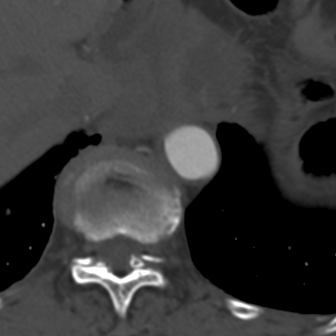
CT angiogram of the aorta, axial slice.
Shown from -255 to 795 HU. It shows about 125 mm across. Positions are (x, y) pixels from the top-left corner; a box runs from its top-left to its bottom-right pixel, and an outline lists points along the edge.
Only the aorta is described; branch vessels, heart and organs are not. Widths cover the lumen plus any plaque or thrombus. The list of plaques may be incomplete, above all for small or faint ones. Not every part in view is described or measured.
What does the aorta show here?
[{"segment": "aorta", "location": "(167, 127)-(216, 176)", "finding": "single lumen, without aneurysm or stenosis", "size": "about 19 mm across"}]